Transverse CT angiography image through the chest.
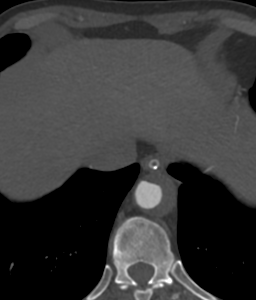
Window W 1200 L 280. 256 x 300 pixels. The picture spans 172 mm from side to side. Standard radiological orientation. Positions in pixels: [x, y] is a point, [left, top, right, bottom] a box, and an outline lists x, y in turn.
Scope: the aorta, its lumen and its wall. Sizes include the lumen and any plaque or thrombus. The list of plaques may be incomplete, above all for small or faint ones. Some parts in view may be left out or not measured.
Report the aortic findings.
Descending aorta outline [150, 173, 163, 174, 175, 187, 175, 203, 165, 213, 149, 213, 136, 202, 135, 190, 137, 184, 144, 176]: dissection, diameter about 28 mm. True lumen: outline [140, 181, 153, 183, 161, 188, 162, 195, 158, 204, 151, 208, 144, 208, 136, 202, 135, 190], on the right side, near 490 HU. False lumen: [169, 196], on the left side, about 50 HU.